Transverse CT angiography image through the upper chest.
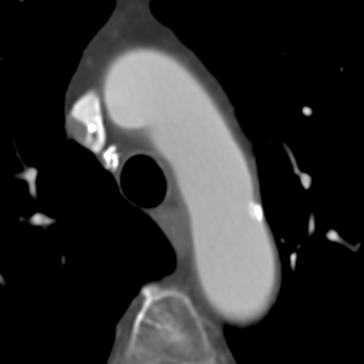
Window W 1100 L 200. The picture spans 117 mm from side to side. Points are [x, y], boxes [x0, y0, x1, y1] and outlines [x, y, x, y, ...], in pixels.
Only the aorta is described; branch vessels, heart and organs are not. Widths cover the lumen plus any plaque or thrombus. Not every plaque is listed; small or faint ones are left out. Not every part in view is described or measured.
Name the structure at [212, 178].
Contrast-filled lumen of the aortic arch.
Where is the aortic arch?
Outline [135, 51, 165, 55, 180, 66, 211, 101, 240, 151, 271, 251, 269, 292, 248, 315, 225, 313, 210, 300, 197, 266, 193, 216, 179, 173, 158, 148, 152, 129, 121, 125, 110, 114, 108, 74, 121, 57].
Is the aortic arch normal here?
Not aneurysmal, dissected or narrowed.
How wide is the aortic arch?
Cut lengthwise, about 24 mm wide.
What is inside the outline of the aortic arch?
Contrast-filled lumen: about 410 HU. Calcified plaque: [258, 211].